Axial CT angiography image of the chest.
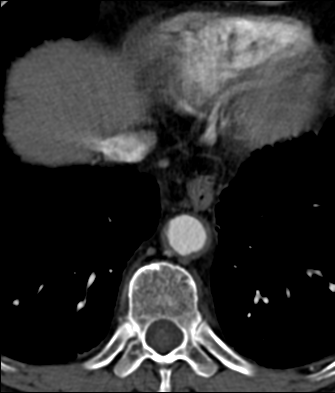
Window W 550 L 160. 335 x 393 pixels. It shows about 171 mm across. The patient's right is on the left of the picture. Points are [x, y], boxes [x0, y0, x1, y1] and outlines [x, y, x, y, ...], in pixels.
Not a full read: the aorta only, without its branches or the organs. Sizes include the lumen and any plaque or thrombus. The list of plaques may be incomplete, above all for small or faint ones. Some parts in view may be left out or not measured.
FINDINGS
Descending aorta [164, 214, 210, 258]: not aneurysmal, dissected or narrowed, 24 x 23 mm. Patent lumen: [186, 234], near 270 HU. Non-calcified wall material: outline [165, 238, 169, 245, 182, 255, 181, 258, 173, 256, 166, 249], along the right posterior wall; outline [207, 238, 210, 239, 207, 248, 199, 256, 186, 257, 186, 255, 201, 249], on the left posterior side.
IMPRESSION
No aneurysm, dissection or stenosis here. Atherosclerosis, with non-calcified plaque or thrombus.